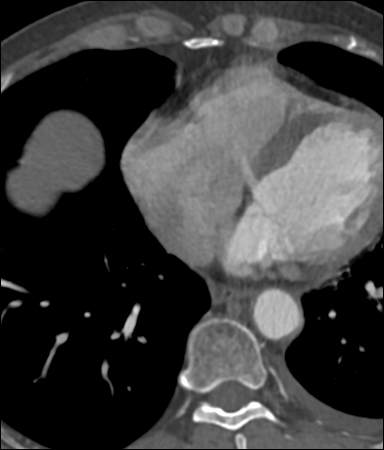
Transverse CT angiography image through the chest.
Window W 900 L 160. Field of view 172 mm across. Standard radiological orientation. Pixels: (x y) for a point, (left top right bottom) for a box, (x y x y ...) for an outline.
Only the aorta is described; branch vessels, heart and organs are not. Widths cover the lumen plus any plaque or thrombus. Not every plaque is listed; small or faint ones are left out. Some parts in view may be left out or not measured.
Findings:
Descending aorta (254 290 299 338): not aneurysmal, dissected or narrowed, diameter about 21 mm.
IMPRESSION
No aneurysm, dissection or stenosis here.